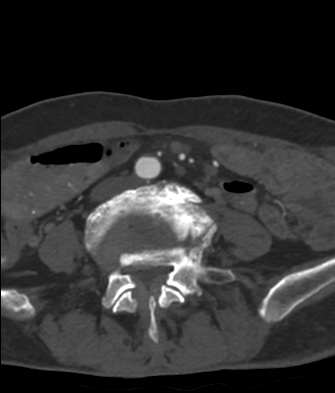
Transverse CT angiogram image through the abdomen.
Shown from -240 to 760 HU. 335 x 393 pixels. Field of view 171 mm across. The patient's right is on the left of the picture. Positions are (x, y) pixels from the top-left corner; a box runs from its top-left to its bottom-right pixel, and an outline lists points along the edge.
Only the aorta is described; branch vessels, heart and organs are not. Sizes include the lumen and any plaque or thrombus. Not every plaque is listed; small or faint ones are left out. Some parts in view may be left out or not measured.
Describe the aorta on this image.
Abdominal aorta (136, 157)-(159, 177): single lumen, without aneurysm or stenosis, 13 x 11 mm.